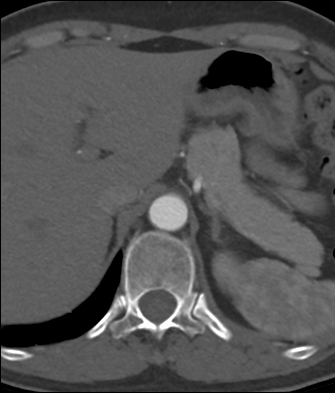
Transverse CT angiogram image through the aorta.
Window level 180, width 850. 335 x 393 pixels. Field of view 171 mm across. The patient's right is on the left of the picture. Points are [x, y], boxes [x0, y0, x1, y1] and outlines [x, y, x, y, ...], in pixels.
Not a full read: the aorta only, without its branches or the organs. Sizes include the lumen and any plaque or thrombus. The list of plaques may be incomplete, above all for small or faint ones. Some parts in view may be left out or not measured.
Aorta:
Aorta [151, 197, 185, 228]: no aneurysm, dissection or stenosis, about 17 mm across.
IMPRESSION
No aneurysm, dissection or stenosis here.